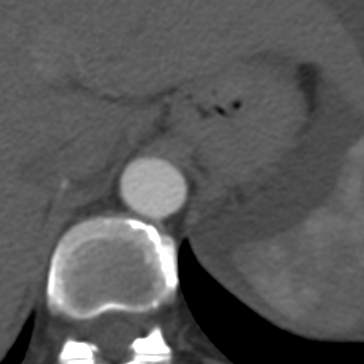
Transverse CT angiogram image through the aorta.
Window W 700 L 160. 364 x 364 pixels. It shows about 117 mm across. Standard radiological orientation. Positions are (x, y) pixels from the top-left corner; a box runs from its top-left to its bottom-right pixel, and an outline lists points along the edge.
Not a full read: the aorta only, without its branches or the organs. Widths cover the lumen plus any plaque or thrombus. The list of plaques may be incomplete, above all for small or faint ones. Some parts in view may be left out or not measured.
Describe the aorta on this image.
Aorta (123, 159)-(184, 216): unremarkable, about 20 mm across. Patent lumen: near 280 HU.